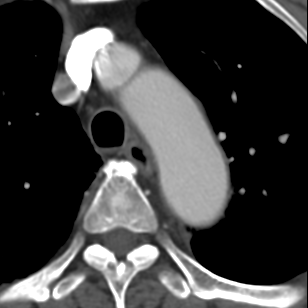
Axial CT angiogram image of the upper chest.
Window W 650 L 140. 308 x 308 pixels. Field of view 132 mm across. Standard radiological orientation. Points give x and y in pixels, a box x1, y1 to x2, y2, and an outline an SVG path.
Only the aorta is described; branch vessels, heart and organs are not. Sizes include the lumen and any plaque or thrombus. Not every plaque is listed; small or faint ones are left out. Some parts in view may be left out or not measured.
FINDINGS
Aortic arch outline M107 45H122L134 51L139 72L158 70L169 76L199 111L225 170V196L213 218L191 223L167 201L156 155L125 108L120 89L105 88L96 76L95 59Z: no aneurysm, dissection or stenosis, cut lengthwise, about 28 mm wide.
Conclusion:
No aneurysm, dissection or stenosis here.